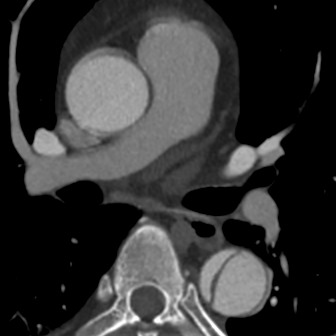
Axial CT angiography image of the chest.
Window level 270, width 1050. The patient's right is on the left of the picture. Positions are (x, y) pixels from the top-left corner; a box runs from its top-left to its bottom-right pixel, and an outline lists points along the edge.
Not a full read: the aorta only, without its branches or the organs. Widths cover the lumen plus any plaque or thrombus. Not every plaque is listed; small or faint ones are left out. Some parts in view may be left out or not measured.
Findings:
Ascending aorta (66, 50)-(147, 132): no dissection or stenosis seen.
Descending aorta (200, 249)-(265, 314): dissected, with a true and a false lumen. True lumen: (212, 267), along the right anterior wall, near 400 HU. False lumen: (243, 285), on the left side, about 380 HU.
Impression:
Dissection of the descending aorta.